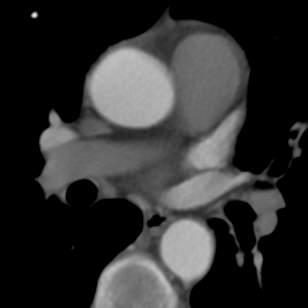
Axial CT angiogram image of the chest.
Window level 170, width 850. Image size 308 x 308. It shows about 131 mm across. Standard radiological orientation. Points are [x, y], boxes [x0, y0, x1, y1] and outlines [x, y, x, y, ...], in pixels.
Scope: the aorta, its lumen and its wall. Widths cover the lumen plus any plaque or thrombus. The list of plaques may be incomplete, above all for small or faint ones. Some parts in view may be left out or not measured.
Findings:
Ascending aorta [89, 48, 173, 125]: borderline calibre; not dissected or narrowed, 37 x 32 mm. Contrast-filled lumen: about 330 HU.
Descending aorta [161, 219, 212, 280]: single lumen, without aneurysm or stenosis, measuring 26 by 22 mm.
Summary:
Borderline calibre of the ascending aorta.